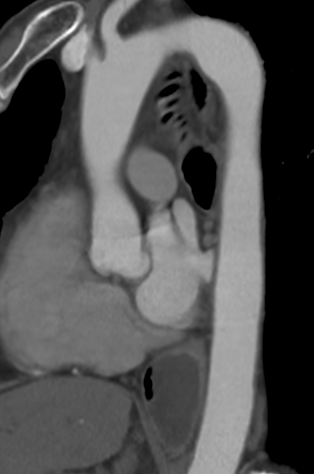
CT angiogram, oblique sagittal view along the aortic arch.
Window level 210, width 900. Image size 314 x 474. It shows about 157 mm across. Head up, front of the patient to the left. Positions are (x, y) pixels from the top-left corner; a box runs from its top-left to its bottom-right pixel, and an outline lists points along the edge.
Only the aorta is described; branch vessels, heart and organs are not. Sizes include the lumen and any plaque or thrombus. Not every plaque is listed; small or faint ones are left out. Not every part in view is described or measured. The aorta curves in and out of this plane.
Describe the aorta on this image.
Aorta from the ascending part to the diaphragm outline (201, 19) (241, 36) (259, 71) (252, 129) (259, 299) (250, 410) (232, 473) (189, 473) (208, 410) (215, 343) (232, 155) (225, 92) (181, 44) (161, 55) (110, 177) (135, 217) (127, 228) (96, 230) (99, 189) (83, 128) (89, 74) (115, 41): single lumen, without aneurysm or stenosis, greatest width here about 28 mm.